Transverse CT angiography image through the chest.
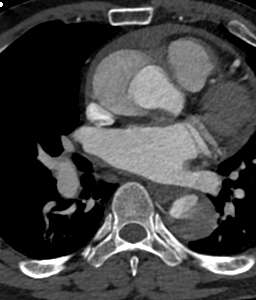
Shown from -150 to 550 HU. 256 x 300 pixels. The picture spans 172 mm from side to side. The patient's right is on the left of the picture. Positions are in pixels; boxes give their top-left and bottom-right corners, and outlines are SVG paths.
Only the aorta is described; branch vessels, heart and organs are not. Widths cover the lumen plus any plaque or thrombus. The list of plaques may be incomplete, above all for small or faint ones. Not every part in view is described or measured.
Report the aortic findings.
Descending thoracic aorta: x1=167 y1=194 x2=216 y2=239
- finding: dissected, with a true and a false lumen
- size: about 32 mm across
- true lumen: outline M191 195L197 198L195 203L181 214L183 216L185 214L188 215L182 217L172 216L169 212L173 203L177 199Z, along the right anterior wall, near 320 HU
- false lumen: (x=200, y=220), near 90 HU